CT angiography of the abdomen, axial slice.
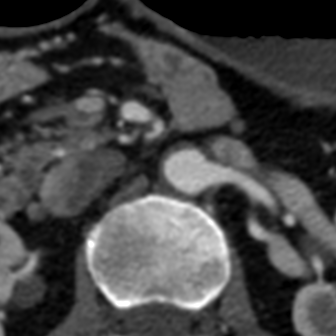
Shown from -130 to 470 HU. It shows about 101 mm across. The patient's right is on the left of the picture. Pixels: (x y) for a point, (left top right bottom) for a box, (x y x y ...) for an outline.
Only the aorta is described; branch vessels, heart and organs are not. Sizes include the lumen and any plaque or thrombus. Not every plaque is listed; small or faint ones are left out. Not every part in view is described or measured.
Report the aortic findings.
Abdominal aorta: outline (185 149 198 151 217 168 217 178 196 193 176 188 164 174 164 163)
- finding: unremarkable
- size: short axis about 13 mm (oblique cut)
- lumen: about 280 HU